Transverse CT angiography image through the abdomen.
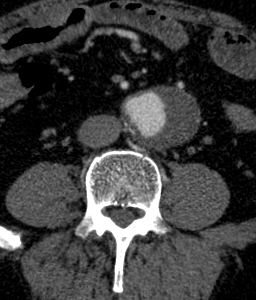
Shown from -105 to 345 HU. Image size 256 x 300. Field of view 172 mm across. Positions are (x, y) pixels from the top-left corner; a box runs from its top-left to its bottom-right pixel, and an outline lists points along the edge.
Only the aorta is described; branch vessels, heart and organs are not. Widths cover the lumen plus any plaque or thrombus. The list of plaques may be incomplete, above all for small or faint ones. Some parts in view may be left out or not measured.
FINDINGS
Abdominal aorta (122, 86)-(197, 147): aneurysm, about 42 mm wide, cut at a slant. Lumen: outline (151, 92) (159, 97) (164, 104) (162, 109) (165, 113) (165, 122) (159, 132) (145, 137) (141, 134) (135, 123) (130, 121) (130, 116) (125, 113) (125, 104) (129, 98), on the right side. Non-calcified plaque or thrombus: (181, 115), nearly circumferential.
Conclusion:
Aneurysm of the abdominal aorta. Non-calcified plaque or thrombus.